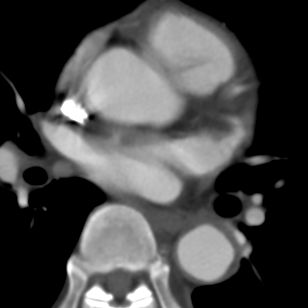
Transverse CT angiography image through the chest.
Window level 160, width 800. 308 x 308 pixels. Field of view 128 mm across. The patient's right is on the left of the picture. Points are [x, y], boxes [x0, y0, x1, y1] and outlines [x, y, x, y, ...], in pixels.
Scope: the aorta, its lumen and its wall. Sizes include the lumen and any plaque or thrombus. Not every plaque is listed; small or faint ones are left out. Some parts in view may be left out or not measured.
Aorta:
Proximal ascending aorta [87, 49, 176, 121]: no aneurysm, dissection or stenosis, about 27 mm wide, cut at a slant.
Descending aorta [179, 227, 231, 279]: not aneurysmal, dissected or narrowed, 22 x 21 mm. Contrast-filled lumen: near 320 HU.
Summary:
No aneurysm, dissection or stenosis here.